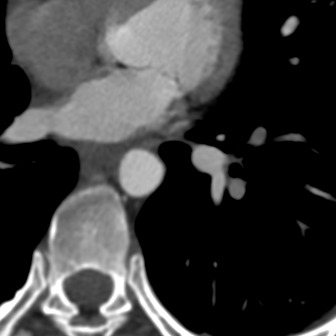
CT angiogram of the chest, axial slice.
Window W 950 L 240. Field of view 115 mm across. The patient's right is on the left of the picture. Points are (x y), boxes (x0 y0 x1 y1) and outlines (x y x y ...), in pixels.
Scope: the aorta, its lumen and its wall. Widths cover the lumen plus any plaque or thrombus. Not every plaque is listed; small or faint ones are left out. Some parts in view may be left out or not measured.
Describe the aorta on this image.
Descending thoracic aorta (123 153 160 193): unremarkable, measuring 14 by 13 mm.